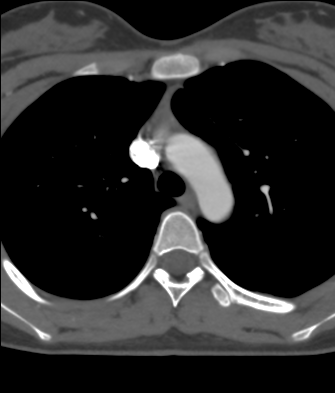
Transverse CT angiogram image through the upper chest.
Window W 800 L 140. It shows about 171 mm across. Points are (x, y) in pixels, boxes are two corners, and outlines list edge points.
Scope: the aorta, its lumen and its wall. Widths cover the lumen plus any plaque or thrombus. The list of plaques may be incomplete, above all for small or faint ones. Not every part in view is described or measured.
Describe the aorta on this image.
[{"segment": "aortic arch", "location": "outline (177, 135) (186, 135) (198, 140) (218, 167) (231, 195) (230, 207) (220, 218) (211, 219) (204, 213) (195, 187) (168, 158) (166, 147) (169, 140)", "finding": "no aneurysm, dissection or stenosis", "size": "cut lengthwise, about 18 mm wide"}]